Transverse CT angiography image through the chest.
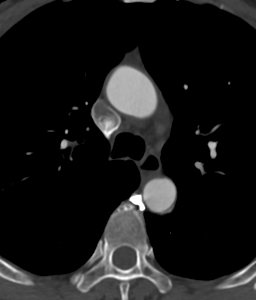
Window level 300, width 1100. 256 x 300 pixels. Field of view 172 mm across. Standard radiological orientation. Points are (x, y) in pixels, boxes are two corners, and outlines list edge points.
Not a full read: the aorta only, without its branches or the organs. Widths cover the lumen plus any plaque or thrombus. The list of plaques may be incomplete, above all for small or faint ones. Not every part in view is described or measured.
Aorta:
Ascending aorta (106, 66)-(156, 117): no aneurysm, dissection or stenosis, short axis about 30 mm (oblique cut). Patent lumen: about 510 HU.
Descending thoracic aorta (142, 179)-(175, 211): not aneurysmal, dissected or narrowed, diameter about 23 mm.
Summary:
No aneurysm, dissection or stenosis here.